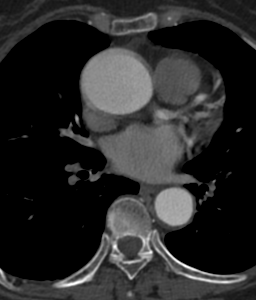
Transverse CT angiography image through the chest.
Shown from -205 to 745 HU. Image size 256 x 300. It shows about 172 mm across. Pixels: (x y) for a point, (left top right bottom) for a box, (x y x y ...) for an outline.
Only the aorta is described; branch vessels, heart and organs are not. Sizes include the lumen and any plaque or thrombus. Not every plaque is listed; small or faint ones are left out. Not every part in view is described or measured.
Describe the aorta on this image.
Proximal ascending aorta outline (109 55 125 55 132 57 143 66 148 74 151 88 150 96 141 106 132 111 114 113 101 109 88 96 84 86 86 68 93 59 101 59): borderline in width, below aneurysm size; no dissection or stenosis, about 39 mm wide, cut at a slant. Patent lumen: near 330 HU.
Descending thoracic aorta outline (171 188 183 190 191 198 190 215 185 222 177 227 163 226 154 215 154 204 158 195 162 191): single lumen, without aneurysm or stenosis, 28 x 26 mm. Non-calcified wall material: (164 224), on the posterior side, near 60 HU.